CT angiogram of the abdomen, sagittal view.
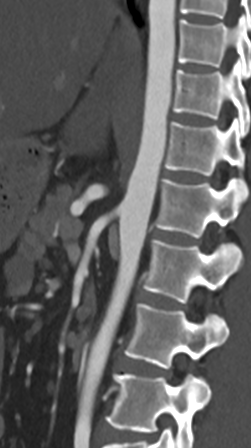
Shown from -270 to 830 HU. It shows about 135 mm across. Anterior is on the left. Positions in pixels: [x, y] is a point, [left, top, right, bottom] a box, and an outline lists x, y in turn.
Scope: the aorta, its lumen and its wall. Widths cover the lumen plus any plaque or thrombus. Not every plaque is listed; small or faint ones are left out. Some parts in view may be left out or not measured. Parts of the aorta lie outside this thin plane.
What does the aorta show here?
Aorta from the descending thoracic part to the abdominal part outline [150, 0, 174, 0, 173, 56, 163, 150, 138, 258, 92, 391, 88, 427, 77, 427, 87, 367, 107, 319, 122, 265, 121, 215, 116, 211, 128, 193, 144, 133, 150, 63]: normal, up to about 15 mm wide on this picture.